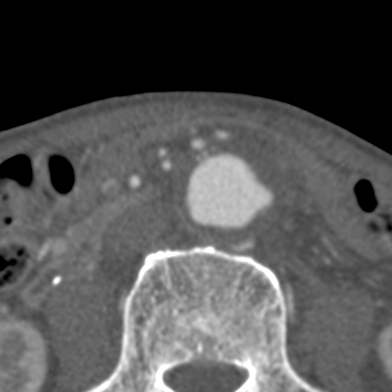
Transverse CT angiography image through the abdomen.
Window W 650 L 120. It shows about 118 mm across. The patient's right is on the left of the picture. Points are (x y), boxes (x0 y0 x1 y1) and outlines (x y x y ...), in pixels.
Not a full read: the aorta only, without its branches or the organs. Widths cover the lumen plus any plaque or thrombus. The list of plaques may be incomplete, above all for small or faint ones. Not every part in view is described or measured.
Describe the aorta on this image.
Abdominal aorta: (174 134 271 236)
- finding: aneurysm
- size: diameter about 30 mm
- contrast-filled lumen: outline (220 154 240 159 270 198 262 209 256 212 250 209 252 216 241 225 204 222 190 211 188 188 192 173 209 156), near 280 HU
- non-calcified plaque or thrombus: (219 145), on the anterior side; (219 231), on the posterior side